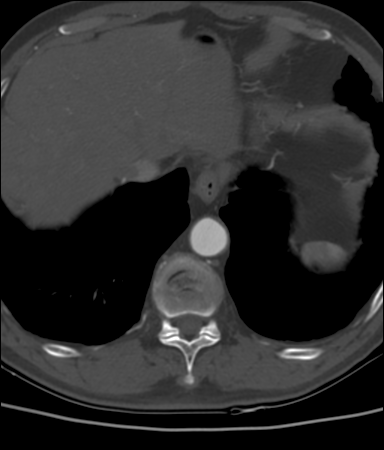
Axial CT angiogram image of the chest.
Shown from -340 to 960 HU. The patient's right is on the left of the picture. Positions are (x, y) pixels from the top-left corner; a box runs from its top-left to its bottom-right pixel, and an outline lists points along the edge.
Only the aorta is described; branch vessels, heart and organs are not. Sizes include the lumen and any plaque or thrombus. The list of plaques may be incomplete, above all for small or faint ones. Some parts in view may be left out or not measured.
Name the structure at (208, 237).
Contrast-filled lumen of the descending thoracic aorta.
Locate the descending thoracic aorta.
(192, 219)-(225, 254).
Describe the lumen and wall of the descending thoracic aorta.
Contrast-filled lumen: near 520 HU.
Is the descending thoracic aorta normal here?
Single lumen, without aneurysm or stenosis.